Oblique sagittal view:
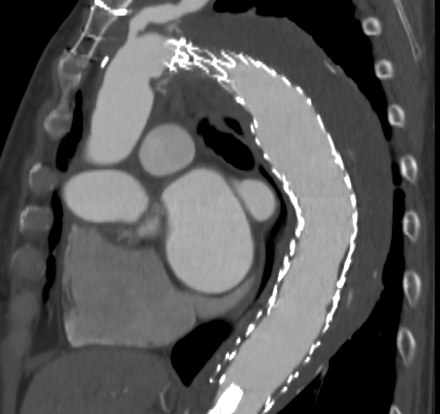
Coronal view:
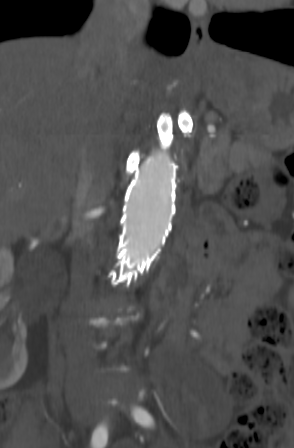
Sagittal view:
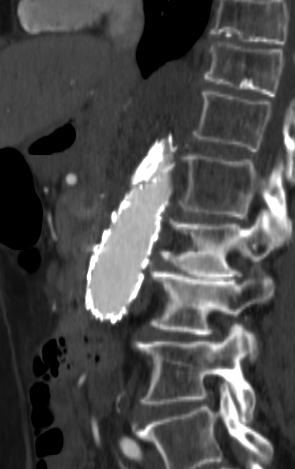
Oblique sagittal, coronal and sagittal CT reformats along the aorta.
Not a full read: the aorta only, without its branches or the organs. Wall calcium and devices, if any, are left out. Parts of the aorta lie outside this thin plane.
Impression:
Arterial phase. Taken as a whole, the scan shows an aortic aneurysm.